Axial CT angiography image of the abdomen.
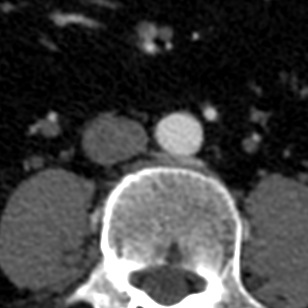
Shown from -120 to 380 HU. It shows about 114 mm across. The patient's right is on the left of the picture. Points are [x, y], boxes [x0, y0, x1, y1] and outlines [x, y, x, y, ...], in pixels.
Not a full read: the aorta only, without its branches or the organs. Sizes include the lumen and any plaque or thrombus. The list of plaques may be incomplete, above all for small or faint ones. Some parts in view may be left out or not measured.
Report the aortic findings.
Abdominal aorta: outline [172, 115, 185, 115, 200, 128, 200, 141, 189, 154, 173, 154, 159, 142, 158, 126]
- finding: unremarkable
- size: 16 x 15 mm